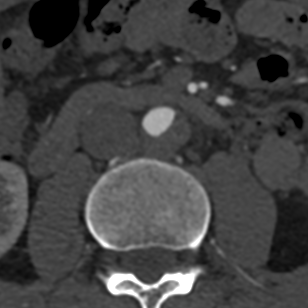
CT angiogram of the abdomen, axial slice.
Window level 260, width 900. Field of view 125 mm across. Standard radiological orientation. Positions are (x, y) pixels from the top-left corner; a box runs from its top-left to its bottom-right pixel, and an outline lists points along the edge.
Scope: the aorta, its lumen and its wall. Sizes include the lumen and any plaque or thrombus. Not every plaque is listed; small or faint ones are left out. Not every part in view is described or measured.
Aorta:
Abdominal aorta (142, 106)-(189, 153): dissection, 20 x 20 mm. True lumen: outline (156, 107) (170, 107) (174, 111) (174, 118) (164, 131) (154, 136) (145, 131) (142, 121) (145, 114), along the right anterior wall. Non-calcified wall material: outline (176, 108) (186, 116) (189, 136) (172, 153) (159, 153) (145, 142) (142, 132) (154, 137) (164, 132) (175, 118), along the left posterior wall, near 60 HU.
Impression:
Dissection of the abdominal aorta.